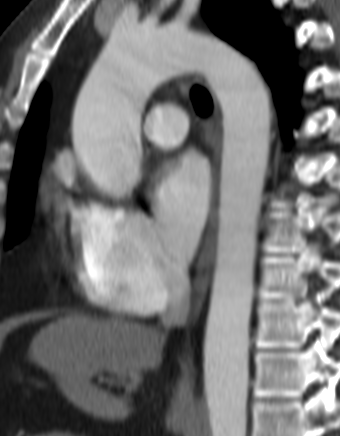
Oblique sagittal (candy-cane) CT angiography reformat of the thoracic aorta.
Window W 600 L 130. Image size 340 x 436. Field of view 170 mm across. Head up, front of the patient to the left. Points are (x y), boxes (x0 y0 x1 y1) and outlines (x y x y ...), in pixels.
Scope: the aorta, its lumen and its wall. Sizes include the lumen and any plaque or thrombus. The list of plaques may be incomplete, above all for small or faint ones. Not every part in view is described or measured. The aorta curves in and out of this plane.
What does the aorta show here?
Aorta from the ascending part to the diaphragm outline (117 24 184 24 219 41 250 64 268 99 251 261 244 435 212 435 207 402 205 348 220 242 224 143 222 106 208 78 184 70 143 99 139 175 122 194 100 188 75 152 75 107): not aneurysmal, dissected or narrowed, up to about 33 mm wide on this picture.